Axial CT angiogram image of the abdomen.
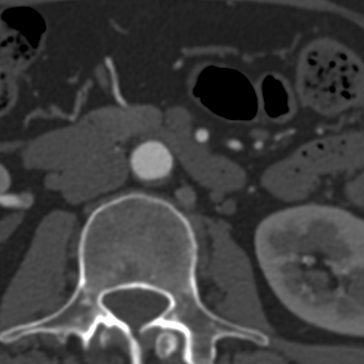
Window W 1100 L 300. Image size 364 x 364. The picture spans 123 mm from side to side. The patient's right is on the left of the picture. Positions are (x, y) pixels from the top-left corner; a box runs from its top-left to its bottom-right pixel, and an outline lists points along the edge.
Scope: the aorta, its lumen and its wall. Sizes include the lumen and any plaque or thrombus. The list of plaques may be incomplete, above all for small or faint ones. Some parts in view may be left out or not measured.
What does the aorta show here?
Abdominal aorta outline (148, 140) (160, 142) (171, 155) (173, 176) (166, 183) (148, 185) (132, 175) (132, 152): no aneurysm, dissection or stenosis, about 15 mm across. Patent lumen: about 440 HU.